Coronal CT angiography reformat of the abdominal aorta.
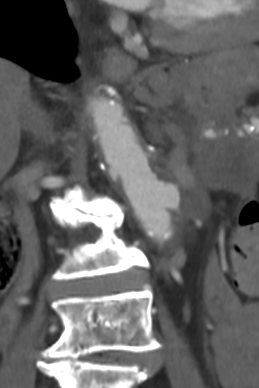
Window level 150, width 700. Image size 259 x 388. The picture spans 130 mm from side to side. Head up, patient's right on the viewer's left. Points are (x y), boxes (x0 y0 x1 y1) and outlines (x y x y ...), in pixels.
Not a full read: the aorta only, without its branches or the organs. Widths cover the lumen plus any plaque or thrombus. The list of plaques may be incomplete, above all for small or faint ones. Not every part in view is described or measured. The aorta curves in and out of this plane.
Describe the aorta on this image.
Abdominal aorta outline (106 99 120 104 127 118 121 123 129 127 135 143 152 147 143 150 147 166 153 167 150 173 177 190 182 220 179 236 161 238 144 231 129 197 121 195 101 168 109 162 95 135 99 129 93 121 92 102): not aneurysmal, dissected or narrowed, greatest width here about 22 mm. Non-calcified plaque or thrombus: (108 172); (118 183); (175 223). Calcified plaque: (102 167); (151 148).